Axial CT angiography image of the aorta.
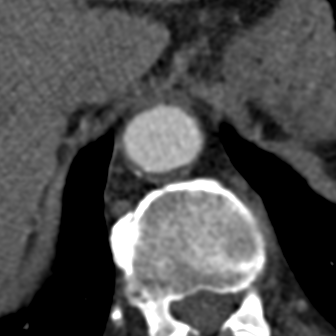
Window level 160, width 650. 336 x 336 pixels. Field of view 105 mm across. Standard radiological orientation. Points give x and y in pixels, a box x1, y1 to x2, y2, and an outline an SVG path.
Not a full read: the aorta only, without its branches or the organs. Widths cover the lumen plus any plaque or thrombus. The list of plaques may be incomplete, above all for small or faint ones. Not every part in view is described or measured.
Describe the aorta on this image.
Aorta: x1=127 y1=107 x2=199 y2=171
- finding: single lumen, without aneurysm or stenosis
- size: measuring 23 by 20 mm
- patent lumen: near 280 HU